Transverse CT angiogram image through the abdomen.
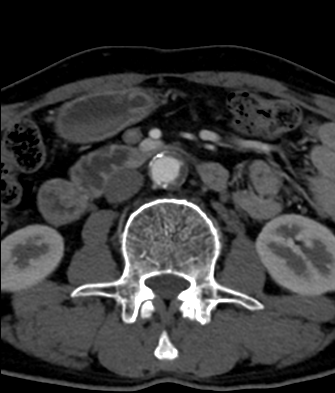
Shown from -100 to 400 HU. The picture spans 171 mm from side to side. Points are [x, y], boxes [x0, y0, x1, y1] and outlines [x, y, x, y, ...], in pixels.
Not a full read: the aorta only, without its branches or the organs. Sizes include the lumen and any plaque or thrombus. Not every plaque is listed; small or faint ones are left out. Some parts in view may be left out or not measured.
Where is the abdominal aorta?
[148, 151, 188, 188].
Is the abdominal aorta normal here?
Not aneurysmal, dissected or narrowed.
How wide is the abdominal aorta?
21 x 19 mm.
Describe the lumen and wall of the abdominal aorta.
Contrast-filled lumen: outline [162, 155, 171, 156, 181, 164, 178, 175, 171, 182, 155, 184, 151, 166, 153, 161], near 230 HU. Non-calcified wall material: [183, 172], on the left side, near 40 HU. Wall calcification: [159, 155], along the right anterior wall.